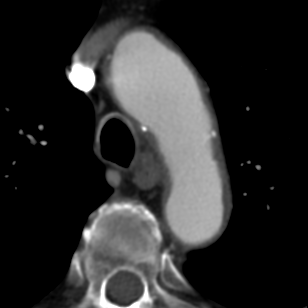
CT angiogram of the upper chest, axial slice.
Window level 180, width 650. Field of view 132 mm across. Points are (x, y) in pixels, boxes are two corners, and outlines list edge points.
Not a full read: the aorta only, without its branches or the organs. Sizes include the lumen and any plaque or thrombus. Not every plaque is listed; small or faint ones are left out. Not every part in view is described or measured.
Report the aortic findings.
Aortic arch outline (131, 33) (150, 34) (172, 52) (186, 58) (207, 91) (221, 143) (222, 161) (229, 176) (230, 199) (224, 227) (200, 242) (185, 242) (170, 226) (164, 204) (165, 183) (161, 165) (142, 130) (117, 98) (111, 82) (112, 60) (117, 45): single lumen, without aneurysm or stenosis, seen along its length, about 34 mm in width. Non-calcified wall material: outline (145, 129) (149, 129) (157, 137) (160, 151) (171, 171) (172, 188) (166, 202) (164, 174) (142, 132); outline (183, 58) (193, 66) (207, 91) (211, 111) (215, 116) (215, 126) (211, 126) (197, 82); outline (217, 134) (230, 183) (229, 213) (222, 229) (222, 183) (211, 149) (211, 138).